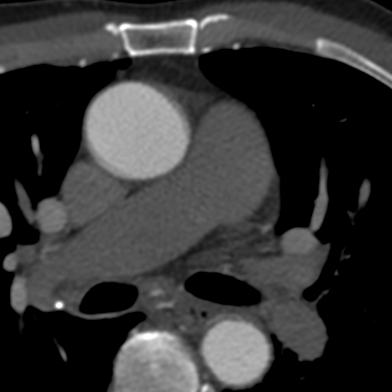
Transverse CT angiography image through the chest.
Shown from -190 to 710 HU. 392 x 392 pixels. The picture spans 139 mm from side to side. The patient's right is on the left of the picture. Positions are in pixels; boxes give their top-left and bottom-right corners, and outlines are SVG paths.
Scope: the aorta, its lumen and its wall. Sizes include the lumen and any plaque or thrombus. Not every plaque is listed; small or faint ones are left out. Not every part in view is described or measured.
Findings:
Ascending aorta outline M120 83H143L156 89L177 106L187 122L185 153L165 173L144 179L114 175L97 162L89 148L85 131L87 112L104 91Z: slightly wide (borderline), with no dissection or stenosis, 37 x 34 mm.
Descending aorta outline M222 320L249 322L268 343L266 366L250 382H222L205 363L203 339L206 332Z: not aneurysmal, dissected or narrowed, about 23 mm across. Lumen: about 410 HU.
Conclusion:
Borderline calibre of the ascending aorta.